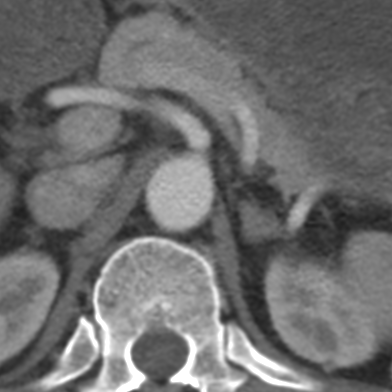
Axial CT angiography image of the aorta.
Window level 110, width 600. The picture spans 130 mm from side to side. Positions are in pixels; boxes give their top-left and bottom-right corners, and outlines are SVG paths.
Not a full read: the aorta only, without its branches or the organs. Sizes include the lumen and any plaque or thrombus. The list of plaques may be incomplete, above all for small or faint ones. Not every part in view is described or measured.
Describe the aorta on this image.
[{"segment": "aorta", "location": "x1=148 y1=157 x2=212 y2=227", "finding": "normal", "size": "measuring 24 by 21 mm"}]